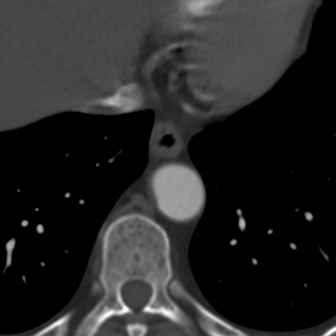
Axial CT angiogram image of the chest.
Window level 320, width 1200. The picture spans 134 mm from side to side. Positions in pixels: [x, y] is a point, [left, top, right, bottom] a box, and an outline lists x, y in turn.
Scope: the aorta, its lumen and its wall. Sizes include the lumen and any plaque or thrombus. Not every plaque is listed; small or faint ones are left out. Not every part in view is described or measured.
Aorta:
Descending aorta outline [165, 165, 184, 165, 199, 177, 202, 204, 192, 218, 170, 218, 151, 201, 148, 180, 158, 168]: no aneurysm, dissection or stenosis, measuring 24 by 21 mm. Patent lumen: near 450 HU.
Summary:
No aneurysm, dissection or stenosis here.